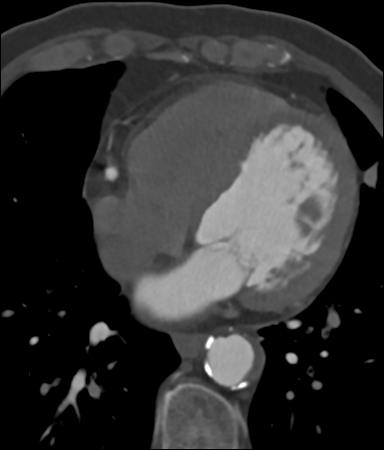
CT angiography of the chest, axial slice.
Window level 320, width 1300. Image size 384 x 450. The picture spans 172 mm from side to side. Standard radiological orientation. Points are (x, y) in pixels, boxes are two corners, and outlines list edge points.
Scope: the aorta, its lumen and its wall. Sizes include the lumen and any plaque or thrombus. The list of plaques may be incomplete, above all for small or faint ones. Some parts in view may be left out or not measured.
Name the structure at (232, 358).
Lumen of the descending aorta.
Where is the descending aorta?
(204, 329)-(261, 389).
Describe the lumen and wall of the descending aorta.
Lumen: outline (233, 333) (245, 336) (254, 351) (254, 359) (251, 369) (242, 381) (224, 386) (214, 379) (215, 371) (207, 357) (207, 350) (219, 336) (226, 338). Non-calcified plaque or thrombus: outline (252, 342) (260, 348) (261, 362) (255, 376) (246, 380) (254, 366) (255, 351), along the left wall. Calcified plaque: (207, 368), on the right side; (209, 342), on the right anterior side; (242, 385), along the posterior wall.
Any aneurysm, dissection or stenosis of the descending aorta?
Single lumen, without aneurysm or stenosis.
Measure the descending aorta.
27 x 26 mm.